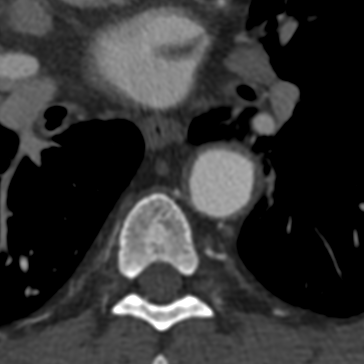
Axial CT angiogram image of the chest.
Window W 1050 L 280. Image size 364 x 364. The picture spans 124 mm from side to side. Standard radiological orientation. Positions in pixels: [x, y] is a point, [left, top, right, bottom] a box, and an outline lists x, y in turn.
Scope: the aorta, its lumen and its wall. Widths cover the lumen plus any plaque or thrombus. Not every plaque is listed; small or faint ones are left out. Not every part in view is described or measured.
FINDINGS
Descending aorta [192, 149, 260, 215]: not aneurysmal, dissected or narrowed, measuring 25 by 22 mm. Patent lumen: about 410 HU. Non-calcified wall material: outline [252, 164, 260, 171, 260, 187, 254, 197, 249, 196], on the left side, near 50 HU.
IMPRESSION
No aneurysm, dissection or stenosis here. Non-calcified plaque or thrombus.